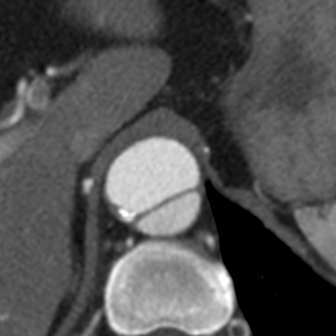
Transverse CT angiography image through the aorta.
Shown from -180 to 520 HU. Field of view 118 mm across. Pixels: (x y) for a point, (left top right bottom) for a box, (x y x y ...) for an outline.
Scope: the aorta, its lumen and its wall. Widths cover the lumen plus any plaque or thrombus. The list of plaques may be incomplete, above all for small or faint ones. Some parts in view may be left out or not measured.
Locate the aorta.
Outline (147 137 171 137 182 142 196 158 200 172 200 209 186 229 170 237 152 237 128 223 119 215 105 190 105 176 113 160 125 148).
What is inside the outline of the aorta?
True lumen: outline (195 179 199 180 196 191 200 194 200 209 186 229 171 236 157 237 138 229 139 224 144 224), along the left posterior wall, about 320 HU. False lumen: (148 175), on the right anterior side, about 390 HU.
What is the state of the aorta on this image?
Dissection, with two lumens.
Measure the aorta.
Diameter about 35 mm.